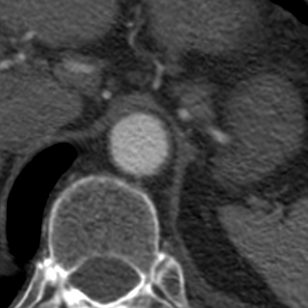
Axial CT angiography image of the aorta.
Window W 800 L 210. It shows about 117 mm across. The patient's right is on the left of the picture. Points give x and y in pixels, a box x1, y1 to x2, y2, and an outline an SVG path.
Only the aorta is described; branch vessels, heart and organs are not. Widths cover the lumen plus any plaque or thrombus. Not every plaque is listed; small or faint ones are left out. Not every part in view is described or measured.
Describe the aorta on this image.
Aorta: x1=112 y1=115 x2=167 y2=174
- finding: not aneurysmal, dissected or narrowed
- size: diameter about 22 mm
- patent lumen: near 300 HU